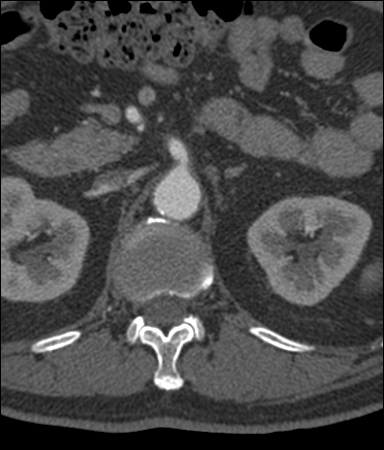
CT angiography of the abdomen, axial slice.
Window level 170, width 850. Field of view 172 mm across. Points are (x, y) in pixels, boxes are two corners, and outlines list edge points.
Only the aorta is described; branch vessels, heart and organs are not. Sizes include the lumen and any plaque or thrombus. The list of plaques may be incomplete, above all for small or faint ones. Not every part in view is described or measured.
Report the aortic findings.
[{"segment": "abdominal aorta", "location": "(155, 168)-(198, 218)", "finding": "single lumen, without aneurysm or stenosis", "size": "22 x 19 mm", "lumen": "about 320 HU", "calcified plaque": "(162, 212), on the right posterior side"}]